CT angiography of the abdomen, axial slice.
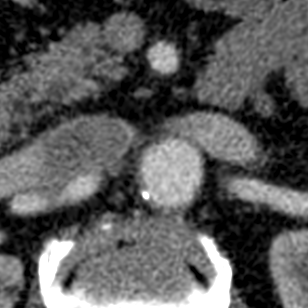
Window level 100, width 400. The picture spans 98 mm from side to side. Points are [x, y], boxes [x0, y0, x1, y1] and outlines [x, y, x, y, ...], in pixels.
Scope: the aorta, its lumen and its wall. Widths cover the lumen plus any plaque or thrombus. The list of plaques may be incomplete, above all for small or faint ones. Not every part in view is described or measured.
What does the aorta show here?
Abdominal aorta outline [158, 138, 179, 138, 201, 156, 203, 190, 182, 211, 155, 209, 134, 188, 136, 160]: single lumen, without aneurysm or stenosis, measuring 24 by 22 mm. Contrast-filled lumen: outline [169, 138, 185, 141, 201, 156, 201, 181, 188, 203, 164, 208, 149, 198, 140, 165, 149, 147], near 190 HU. Calcified plaque: [145, 195], on the right posterior side.